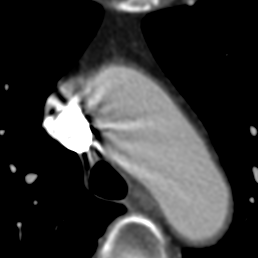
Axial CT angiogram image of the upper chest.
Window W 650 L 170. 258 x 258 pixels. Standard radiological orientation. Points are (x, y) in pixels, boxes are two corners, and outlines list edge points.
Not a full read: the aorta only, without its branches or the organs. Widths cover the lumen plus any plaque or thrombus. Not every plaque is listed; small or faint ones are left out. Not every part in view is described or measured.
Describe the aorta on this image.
[{"segment": "aortic arch", "location": "outline (103, 65) (123, 65) (149, 77) (173, 101) (202, 139) (209, 158) (228, 188) (228, 213) (223, 227) (209, 239) (193, 242) (183, 237) (167, 221) (151, 193) (105, 154) (107, 137) (95, 126) (95, 116) (87, 113) (84, 103) (79, 100) (84, 80) (99, 72)", "finding": "no aneurysm, dissection or stenosis", "lumen": "near 250 HU"}]